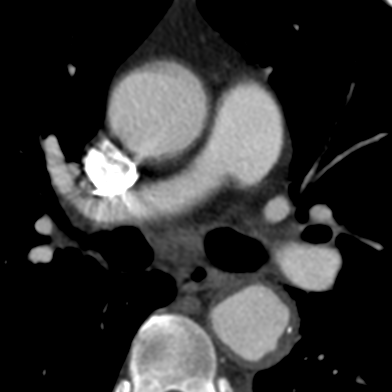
Transverse CT angiogram image through the chest.
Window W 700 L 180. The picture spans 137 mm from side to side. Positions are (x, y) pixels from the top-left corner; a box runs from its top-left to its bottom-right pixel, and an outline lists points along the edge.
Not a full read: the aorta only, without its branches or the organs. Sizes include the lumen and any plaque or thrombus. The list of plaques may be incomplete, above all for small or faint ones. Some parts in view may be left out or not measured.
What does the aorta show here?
Proximal ascending aorta (110, 64)-(205, 155): not aneurysmal, dissected or narrowed, measuring 34 by 32 mm.
Descending thoracic aorta (214, 279)-(297, 363): non-enhancing wall thickening beside the lumen, measuring 31 by 29 mm. Contrast-filled lumen: (245, 320), taking 70% of the vessel's area, about 290 HU. Wall thickening: outline (235, 281) (248, 281) (249, 286) (217, 303) (219, 293), on the right anterior side; outline (259, 279) (271, 279) (288, 292) (297, 312) (296, 328) (289, 325) (289, 309) (270, 288) (258, 284), along the left anterior wall; outline (283, 332) (294, 335) (288, 353) (274, 363) (260, 363) (266, 352) (275, 349), along the left posterior wall.